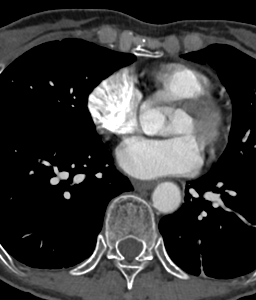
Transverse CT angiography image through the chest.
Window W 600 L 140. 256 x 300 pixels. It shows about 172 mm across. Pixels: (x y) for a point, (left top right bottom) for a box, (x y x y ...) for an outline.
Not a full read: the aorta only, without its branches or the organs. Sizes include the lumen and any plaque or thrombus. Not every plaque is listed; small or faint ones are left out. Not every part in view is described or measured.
FINDINGS
Descending thoracic aorta (152 181 181 212): single lumen, without aneurysm or stenosis, measuring 22 by 20 mm.
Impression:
No aneurysm, dissection or stenosis here.